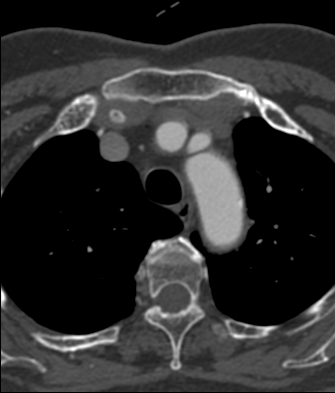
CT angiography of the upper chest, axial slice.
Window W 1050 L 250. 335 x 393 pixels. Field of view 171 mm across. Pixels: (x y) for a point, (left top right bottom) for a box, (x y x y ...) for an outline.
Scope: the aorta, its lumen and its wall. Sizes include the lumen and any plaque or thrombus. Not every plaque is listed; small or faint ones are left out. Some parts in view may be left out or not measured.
Aorta:
Aortic arch (187 155 244 244): no aneurysm, dissection or stenosis, cut lengthwise, about 22 mm wide. Patent lumen: about 420 HU.
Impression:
No aneurysm, dissection or stenosis here.